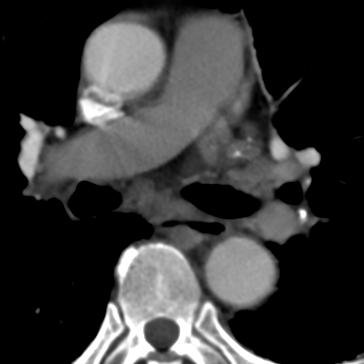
Transverse CT angiogram image through the chest.
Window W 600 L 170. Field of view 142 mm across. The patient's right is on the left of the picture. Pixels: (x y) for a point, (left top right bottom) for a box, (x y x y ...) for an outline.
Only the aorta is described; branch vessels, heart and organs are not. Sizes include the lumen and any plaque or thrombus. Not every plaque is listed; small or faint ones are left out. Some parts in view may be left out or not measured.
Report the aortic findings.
Ascending aorta: outline (110 23 140 25 150 30 161 43 161 70 145 89 131 96 110 93 86 72 89 39 103 25)
- finding: not aneurysmal, dissected or narrowed
- size: measuring 31 by 29 mm
Descending thoracic aorta: outline (231 238 250 240 272 262 269 288 255 301 246 304 237 304 220 297 208 280 208 261 213 250)
- finding: no aneurysm, dissection or stenosis
- size: 26 x 25 mm